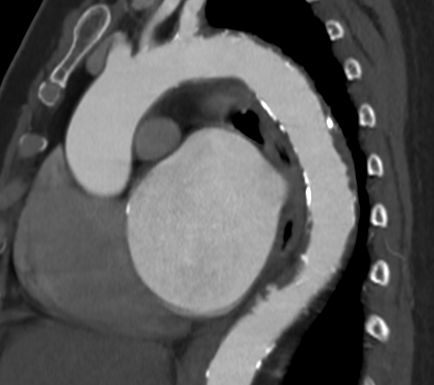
CT angiogram, oblique sagittal view along the aortic arch.
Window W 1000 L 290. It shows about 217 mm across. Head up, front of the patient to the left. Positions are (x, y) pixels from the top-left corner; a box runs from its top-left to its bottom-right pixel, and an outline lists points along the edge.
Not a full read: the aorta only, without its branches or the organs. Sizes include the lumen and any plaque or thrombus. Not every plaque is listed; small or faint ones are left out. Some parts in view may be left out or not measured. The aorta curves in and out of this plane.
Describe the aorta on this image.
Aorta from the ascending part to the diaphragm: (66, 28)-(356, 384)
- finding: single lumen, without aneurysm or stenosis
- size: greatest width here about 32 mm
- non-calcified wall material: outline (293, 268) (300, 269) (295, 278) (284, 287) (278, 287) (277, 284) (283, 283) (286, 274); outline (335, 134) (339, 136) (345, 163) (333, 145) (332, 138)
- calcified plaque: (264, 105); (267, 350); (282, 127); (305, 258); (308, 192); (329, 123)